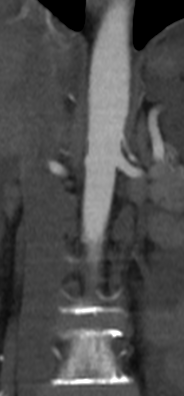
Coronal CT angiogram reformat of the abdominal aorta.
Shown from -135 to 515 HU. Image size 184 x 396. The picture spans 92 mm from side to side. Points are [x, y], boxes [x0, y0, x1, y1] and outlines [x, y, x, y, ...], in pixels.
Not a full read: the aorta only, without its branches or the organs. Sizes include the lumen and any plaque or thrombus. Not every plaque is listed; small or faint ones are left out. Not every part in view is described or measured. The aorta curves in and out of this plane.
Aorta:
Aorta from the descending thoracic part to the abdominal part [83, 0, 129, 241]: normal, up to about 20 mm wide on this picture.
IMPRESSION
Normal aorta here.